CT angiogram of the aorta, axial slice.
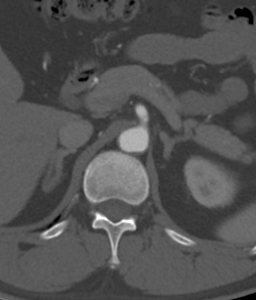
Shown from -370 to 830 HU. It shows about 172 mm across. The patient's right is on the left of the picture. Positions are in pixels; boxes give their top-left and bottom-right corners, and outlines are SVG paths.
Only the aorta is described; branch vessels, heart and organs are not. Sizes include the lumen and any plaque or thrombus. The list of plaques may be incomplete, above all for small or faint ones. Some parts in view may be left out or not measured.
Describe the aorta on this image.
Aorta x1=119 y1=128 x2=148 y2=151: no aneurysm, dissection or stenosis, about 16 mm wide, cut at a slant.